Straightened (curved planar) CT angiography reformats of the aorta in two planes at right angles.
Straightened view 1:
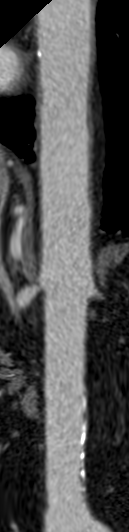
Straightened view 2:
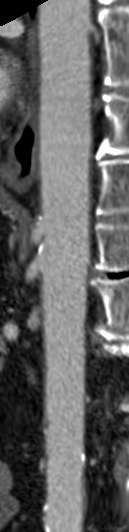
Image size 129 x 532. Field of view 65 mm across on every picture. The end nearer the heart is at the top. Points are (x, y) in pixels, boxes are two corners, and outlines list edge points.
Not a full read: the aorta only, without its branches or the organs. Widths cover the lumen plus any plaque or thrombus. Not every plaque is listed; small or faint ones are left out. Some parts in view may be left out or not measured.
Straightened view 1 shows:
Aorta from the descending thoracic part to the abdominal part: outline (52, 0) (90, 0) (92, 9) (86, 120) (89, 126) (88, 250) (95, 293) (86, 299) (84, 320) (82, 379) (86, 428) (82, 447) (84, 481) (81, 485) (89, 514) (109, 531) (45, 531) (48, 509) (45, 291) (39, 284) (43, 245) (39, 112) (43, 102) (35, 15)
- finding: no aneurysm, dissection or stenosis
- size: up to about 27 mm wide on this picture
- calcified plaque: (39, 54); (83, 437)
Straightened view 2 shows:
Aorta from the descending thoracic part to the abdominal part: outline (48, 0) (90, 2) (81, 531) (45, 531) (42, 524) (48, 492) (44, 466) (48, 457) (44, 436) (47, 361) (43, 276) (34, 273) (33, 264) (42, 240) (37, 228) (42, 207) (39, 5)
- finding: single lumen, without aneurysm or stenosis
- size: up to about 26 mm wide on this picture
- calcified plaque: (40, 249); (47, 529); (82, 457)
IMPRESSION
No aneurysm, dissection or stenosis here. Atherosclerosis, with aortic wall calcification.